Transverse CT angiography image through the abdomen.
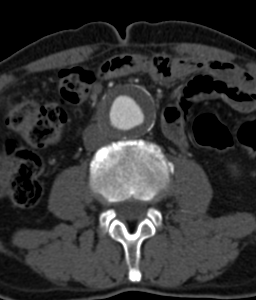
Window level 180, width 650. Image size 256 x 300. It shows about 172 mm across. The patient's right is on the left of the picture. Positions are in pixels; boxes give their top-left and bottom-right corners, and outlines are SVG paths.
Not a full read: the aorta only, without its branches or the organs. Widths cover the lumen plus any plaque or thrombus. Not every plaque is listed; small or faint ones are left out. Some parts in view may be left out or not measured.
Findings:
Abdominal aorta outline M120 86L142 87L153 99L155 106L154 123L146 132L139 136H112L106 133L98 122L97 112L101 102L110 91Z: aneurysm, 40 x 35 mm. Lumen: outline M120 96H125L133 100L143 117L141 122L127 129L115 126L112 124L110 118L113 103Z, about 300 HU. Non-calcified wall material: (x=144, y=103), about 40 HU.
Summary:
Aneurysm of the abdominal aorta. Non-calcified plaque or thrombus.